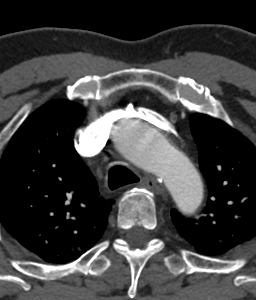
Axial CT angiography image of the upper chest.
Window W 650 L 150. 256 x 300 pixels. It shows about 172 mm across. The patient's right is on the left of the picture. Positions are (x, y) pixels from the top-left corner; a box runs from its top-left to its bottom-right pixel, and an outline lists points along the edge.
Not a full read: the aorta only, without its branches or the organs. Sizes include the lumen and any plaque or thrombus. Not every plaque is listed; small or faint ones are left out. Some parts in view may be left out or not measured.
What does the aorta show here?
Aortic arch: outline (131, 117) (138, 117) (148, 126) (156, 129) (171, 146) (188, 159) (194, 169) (201, 175) (205, 187) (205, 202) (198, 211) (194, 213) (182, 213) (167, 186) (162, 182) (157, 182) (148, 170) (127, 158) (118, 148) (116, 142) (110, 136) (111, 127) (118, 119)
- finding: single lumen, without aneurysm or stenosis
- size: seen along its length, about 26 mm in width
- non-calcified plaque or thrombus: (203, 201), near 20 HU
- wall calcification: (160, 180)